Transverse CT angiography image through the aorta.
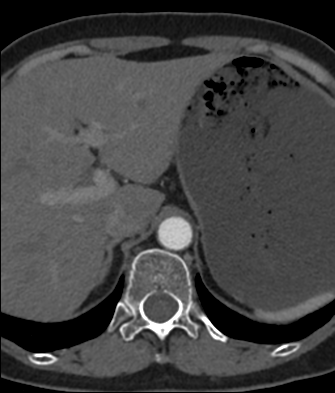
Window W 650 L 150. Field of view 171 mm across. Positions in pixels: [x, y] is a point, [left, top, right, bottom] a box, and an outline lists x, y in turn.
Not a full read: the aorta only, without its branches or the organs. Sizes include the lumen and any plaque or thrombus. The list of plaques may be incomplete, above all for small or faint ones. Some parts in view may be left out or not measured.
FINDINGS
Aorta [159, 216, 192, 249]: single lumen, without aneurysm or stenosis, 18 x 17 mm. Patent lumen: near 320 HU.
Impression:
No aneurysm, dissection or stenosis here.